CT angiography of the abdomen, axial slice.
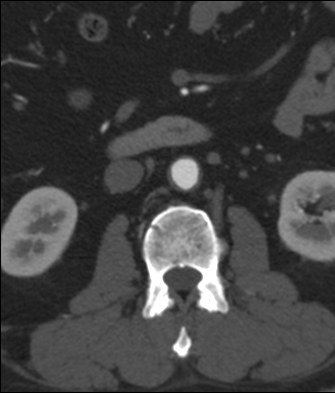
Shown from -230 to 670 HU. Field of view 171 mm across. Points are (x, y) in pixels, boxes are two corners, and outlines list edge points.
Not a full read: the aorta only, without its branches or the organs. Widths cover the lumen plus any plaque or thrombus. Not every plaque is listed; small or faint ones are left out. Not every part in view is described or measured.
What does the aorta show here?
[{"segment": "abdominal aorta", "location": "(173, 160)-(197, 186)", "finding": "no aneurysm, dissection or stenosis", "size": "diameter about 14 mm"}]